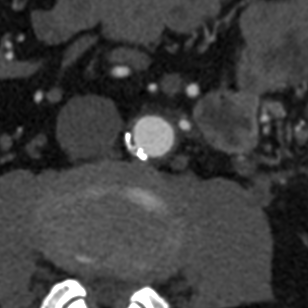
CT angiogram of the abdomen, axial slice.
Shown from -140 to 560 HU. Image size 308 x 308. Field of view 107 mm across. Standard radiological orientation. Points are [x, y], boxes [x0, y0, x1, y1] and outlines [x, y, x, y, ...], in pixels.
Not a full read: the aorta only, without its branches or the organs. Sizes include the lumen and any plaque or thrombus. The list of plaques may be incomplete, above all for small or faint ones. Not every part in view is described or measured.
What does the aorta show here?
Abdominal aorta [124, 116, 179, 161]: not aneurysmal, dissected or narrowed, 19 x 16 mm. Patent lumen: [154, 134]. Calcified plaque: [142, 156], along the right posterior wall.